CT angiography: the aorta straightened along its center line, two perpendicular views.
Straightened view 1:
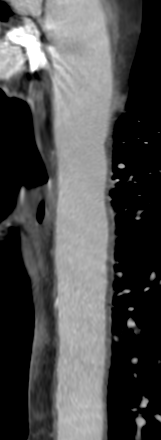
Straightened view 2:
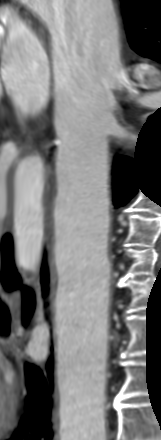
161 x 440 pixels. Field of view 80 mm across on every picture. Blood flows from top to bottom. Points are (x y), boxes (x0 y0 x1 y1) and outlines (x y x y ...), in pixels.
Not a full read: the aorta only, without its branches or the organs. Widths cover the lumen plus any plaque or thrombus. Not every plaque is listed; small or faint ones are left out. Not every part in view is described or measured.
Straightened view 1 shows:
Aorta from the ascending part to the descending thoracic part (39 0 119 439): single lumen, without aneurysm or stenosis, greatest width here about 30 mm. Non-calcified plaque or thrombus: (55 343); (104 390); (108 326).
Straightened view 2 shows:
Aorta from the ascending part to the descending thoracic part outline (22 0 109 0 116 24 116 46 104 73 108 129 100 136 105 148 105 244 111 272 106 439 56 439 54 433 56 372 55 354 50 352 50 290 59 196 54 141 58 102 52 35 42 17): single lumen, without aneurysm or stenosis, up to about 32 mm wide on this picture. Non-calcified plaque or thrombus: (53 332); (58 401).
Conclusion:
No aneurysm, dissection or stenosis here. Atherosclerosis, with non-calcified plaque or thrombus.